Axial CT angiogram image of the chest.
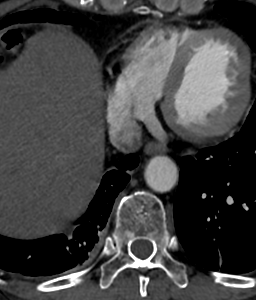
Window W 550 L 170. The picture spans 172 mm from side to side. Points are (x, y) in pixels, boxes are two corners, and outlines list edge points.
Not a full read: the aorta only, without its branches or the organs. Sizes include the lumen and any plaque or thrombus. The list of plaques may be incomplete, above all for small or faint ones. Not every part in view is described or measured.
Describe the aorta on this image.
Descending aorta (147, 158)-(177, 191): not aneurysmal, dissected or narrowed, 23 x 21 mm.